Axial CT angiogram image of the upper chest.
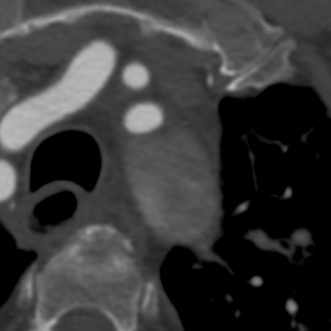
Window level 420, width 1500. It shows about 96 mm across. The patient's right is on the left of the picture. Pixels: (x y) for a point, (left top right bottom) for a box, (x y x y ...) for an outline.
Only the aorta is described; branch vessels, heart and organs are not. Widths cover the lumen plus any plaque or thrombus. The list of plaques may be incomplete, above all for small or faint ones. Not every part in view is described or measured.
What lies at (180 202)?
False lumen of the aortic arch.
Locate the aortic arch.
Outline (154 116 163 116 200 144 219 184 221 223 216 233 195 249 172 249 162 244 139 221 132 204 132 184 153 163 153 144 144 134 144 124).
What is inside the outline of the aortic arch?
True lumen: (153 124), on the anterior side. False lumen: (180 202), around most of the circumference, near 150 HU.
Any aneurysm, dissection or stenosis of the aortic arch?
Dissected, with a true and a false lumen.
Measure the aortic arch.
About 25 mm wide, cut at a slant.